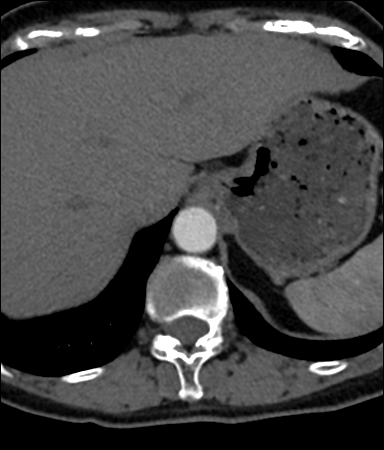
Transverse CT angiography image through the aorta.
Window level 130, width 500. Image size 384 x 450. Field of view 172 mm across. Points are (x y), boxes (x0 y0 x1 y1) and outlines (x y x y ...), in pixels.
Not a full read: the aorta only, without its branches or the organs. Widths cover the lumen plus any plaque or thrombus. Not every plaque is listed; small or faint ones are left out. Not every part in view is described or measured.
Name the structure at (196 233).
Contrast-filled lumen of the aorta.
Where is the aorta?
Outline (190 209 204 210 215 224 212 243 200 251 183 248 174 234 177 218 185 210).
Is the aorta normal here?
No aneurysm, dissection or stenosis.
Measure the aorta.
Measuring 20 by 19 mm.
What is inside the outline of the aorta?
Contrast-filled lumen: about 240 HU.